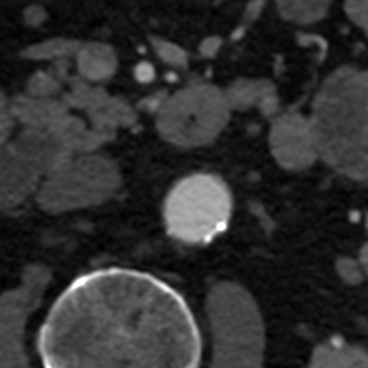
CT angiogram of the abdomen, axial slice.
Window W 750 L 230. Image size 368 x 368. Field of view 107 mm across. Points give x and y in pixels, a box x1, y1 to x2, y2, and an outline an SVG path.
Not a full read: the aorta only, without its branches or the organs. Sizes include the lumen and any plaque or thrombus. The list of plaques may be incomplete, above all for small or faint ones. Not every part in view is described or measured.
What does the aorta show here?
[{"segment": "abdominal aorta", "location": "outline M192 177H211L228 194L225 226L207 240L174 236L166 219V201L180 182Z", "finding": "single lumen, without aneurysm or stenosis", "size": "20 x 18 mm", "calcified plaque": "(x=221, y=226), along the left posterior wall"}]